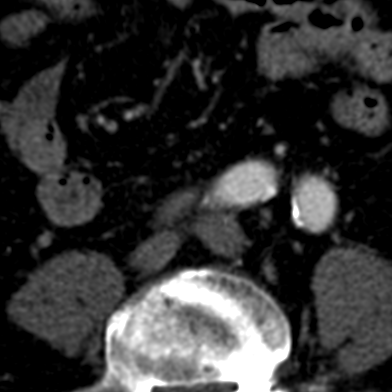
Transverse CT angiography image through the lower abdomen.
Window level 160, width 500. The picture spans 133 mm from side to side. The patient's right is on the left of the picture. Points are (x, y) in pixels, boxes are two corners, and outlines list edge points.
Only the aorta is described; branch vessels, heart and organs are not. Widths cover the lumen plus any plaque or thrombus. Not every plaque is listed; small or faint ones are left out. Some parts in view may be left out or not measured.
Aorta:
Right iliac artery (263, 185): no dissection or stenosis seen.
Left iliac artery (312, 195): no dissection or stenosis seen.
Impression:
No dissection or stenosis here.